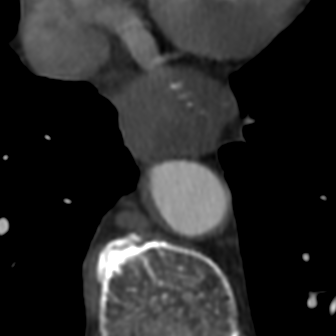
Axial CT angiogram image of the chest.
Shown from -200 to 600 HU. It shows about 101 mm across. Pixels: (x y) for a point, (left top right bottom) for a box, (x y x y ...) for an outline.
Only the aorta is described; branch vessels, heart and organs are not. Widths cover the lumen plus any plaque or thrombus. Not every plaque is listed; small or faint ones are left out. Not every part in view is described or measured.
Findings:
Descending aorta (142 162 224 232): no aneurysm, dissection or stenosis, short axis about 21 mm (oblique cut). Non-calcified plaque or thrombus: outline (149 169 153 171 155 203 172 226 169 231 151 218 142 195 142 178), on the right side.
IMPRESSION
No aneurysm, dissection or stenosis here. Atherosclerosis, with non-calcified plaque or thrombus.